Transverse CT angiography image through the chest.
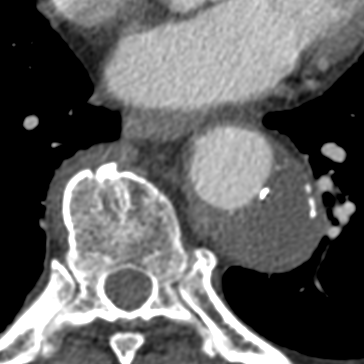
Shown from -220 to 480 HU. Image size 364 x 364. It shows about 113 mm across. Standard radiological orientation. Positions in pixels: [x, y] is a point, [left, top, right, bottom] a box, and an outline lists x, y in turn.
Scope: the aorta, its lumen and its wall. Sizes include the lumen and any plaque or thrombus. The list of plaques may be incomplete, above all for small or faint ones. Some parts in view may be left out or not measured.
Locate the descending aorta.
Outline [216, 125, 238, 125, 277, 140, 308, 173, 323, 203, 323, 230, 315, 245, 295, 265, 286, 269, 253, 267, 215, 248, 196, 225, 179, 184, 179, 158, 195, 136].
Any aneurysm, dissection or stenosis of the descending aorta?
Dissection.
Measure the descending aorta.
Measuring 51 by 37 mm.
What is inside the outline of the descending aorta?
True lumen: outline [216, 125, 238, 125, 258, 132, 271, 149, 271, 169, 260, 193, 247, 206, 232, 213, 207, 204, 196, 195, 188, 178, 194, 137, 204, 136], on the right anterior side. Non-calcified wall material: [272, 234], along the left posterior wall.